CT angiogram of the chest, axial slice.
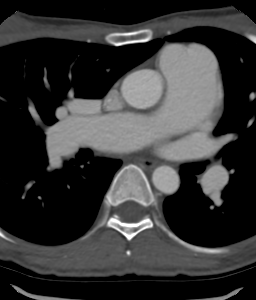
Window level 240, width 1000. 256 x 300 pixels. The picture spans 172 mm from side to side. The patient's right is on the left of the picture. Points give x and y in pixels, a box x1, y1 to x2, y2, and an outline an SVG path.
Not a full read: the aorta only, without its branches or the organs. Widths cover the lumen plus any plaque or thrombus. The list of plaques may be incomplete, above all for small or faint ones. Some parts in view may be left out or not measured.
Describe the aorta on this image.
[{"segment": "ascending aorta", "location": "x1=121 y1=70 x2=163 y2=108", "finding": "unremarkable", "size": "about 28 mm across", "contrast-filled lumen": "near 390 HU"},
{"segment": "descending aorta", "location": "x1=153 y1=166 x2=178 y2=192", "finding": "unremarkable", "size": "diameter about 18 mm"}]